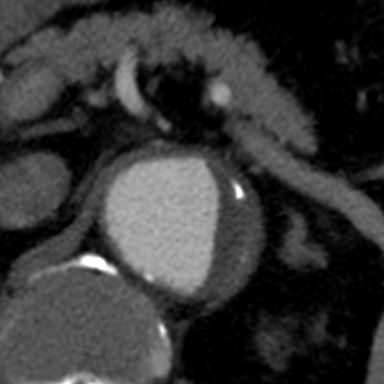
CT angiogram of the aorta, axial slice.
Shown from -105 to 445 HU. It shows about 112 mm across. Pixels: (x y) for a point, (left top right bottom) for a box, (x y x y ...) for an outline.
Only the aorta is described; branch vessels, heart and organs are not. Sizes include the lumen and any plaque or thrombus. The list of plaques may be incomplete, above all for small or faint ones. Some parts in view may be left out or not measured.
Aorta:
Aorta (105 153 242 292): aneurysmal dilatation, about 41 mm across. Contrast-filled lumen: outline (162 159 202 159 217 192 210 262 203 280 191 292 172 287 161 278 153 279 150 271 128 262 128 256 108 232 108 196 115 180 136 164). Non-calcified plaque or thrombus: (161 286), on the posterior side; (228 235), on the left side. Wall calcification: (239 192), on the left anterior side.
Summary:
Aneurysm of the aorta. Calcified plaque and non-calcified plaque or thrombus.